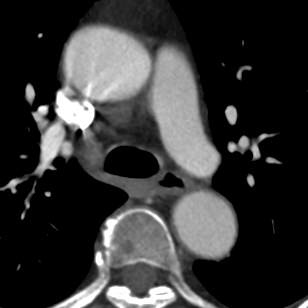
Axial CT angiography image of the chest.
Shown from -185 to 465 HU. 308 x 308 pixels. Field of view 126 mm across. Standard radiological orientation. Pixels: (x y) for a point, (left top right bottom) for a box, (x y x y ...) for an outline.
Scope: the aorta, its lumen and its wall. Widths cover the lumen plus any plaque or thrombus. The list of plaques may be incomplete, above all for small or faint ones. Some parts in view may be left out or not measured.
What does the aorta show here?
Ascending aorta outline (93 26 103 26 127 34 146 50 151 60 149 76 129 97 115 100 90 99 65 76 63 60 67 46 78 31): no aneurysm, dissection or stenosis, diameter about 33 mm.
Descending thoracic aorta outline (191 193 212 194 231 210 234 237 232 244 221 255 198 254 189 249 179 237 174 224 174 210 179 201): single lumen, without aneurysm or stenosis, 28 x 24 mm. Patent lumen: about 240 HU.